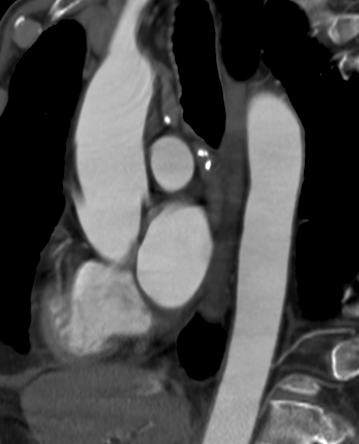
CT angiography, oblique sagittal view along the aortic arch.
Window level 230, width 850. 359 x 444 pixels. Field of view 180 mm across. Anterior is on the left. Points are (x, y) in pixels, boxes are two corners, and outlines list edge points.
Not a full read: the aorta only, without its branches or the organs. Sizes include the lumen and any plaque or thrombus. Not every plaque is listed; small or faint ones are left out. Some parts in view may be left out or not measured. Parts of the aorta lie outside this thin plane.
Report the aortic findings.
[{"segment": "ascending aorta", "location": "(76, 18)-(151, 247)", "finding": "not aneurysmal, dissected or narrowed", "size": "up to about 32 mm wide on this picture"},
{"segment": "aorta from the descending thoracic part to the diaphragm", "location": "outline (260, 95) (269, 95) (284, 103) (299, 128) (300, 169) (290, 224) (281, 311) (268, 369) (258, 398) (257, 411) (246, 443) (203, 443) (220, 386) (224, 380) (236, 329) (241, 248) (246, 209) (252, 189) (249, 110) (254, 98)", "finding": "unremarkable", "size": "up to about 26 mm wide on this picture"}]